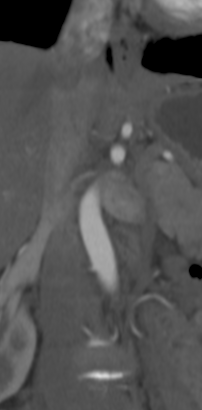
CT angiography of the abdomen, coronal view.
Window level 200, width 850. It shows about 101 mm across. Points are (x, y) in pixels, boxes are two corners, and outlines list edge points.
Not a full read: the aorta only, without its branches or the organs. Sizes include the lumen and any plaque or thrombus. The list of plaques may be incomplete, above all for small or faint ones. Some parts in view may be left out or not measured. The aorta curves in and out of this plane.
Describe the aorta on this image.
Abdominal aorta: outline (90, 188) (97, 188) (100, 217) (114, 256) (115, 282) (113, 285) (105, 285) (93, 269) (81, 234) (80, 203)
- finding: unremarkable
- size: greatest width here about 12 mm